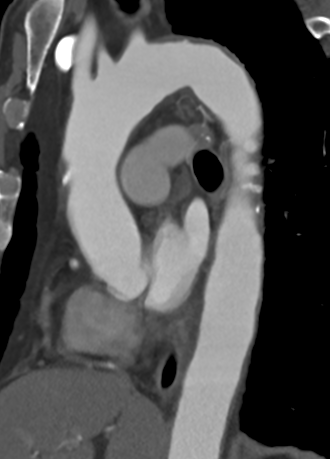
Oblique sagittal (candy-cane) CT angiography reformat of the thoracic aorta.
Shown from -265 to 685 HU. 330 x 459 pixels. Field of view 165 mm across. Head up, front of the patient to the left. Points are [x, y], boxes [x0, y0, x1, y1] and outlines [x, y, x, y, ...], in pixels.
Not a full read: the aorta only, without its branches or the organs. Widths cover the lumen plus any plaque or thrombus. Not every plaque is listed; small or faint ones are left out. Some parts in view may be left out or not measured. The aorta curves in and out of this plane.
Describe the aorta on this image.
Aorta from the ascending part to the diaphragm [62, 38, 261, 458]: no aneurysm, dissection or stenosis, up to about 32 mm wide on this picture. Non-calcified plaque or thrombus: [254, 179]. Wall calcification: [66, 178]; [257, 209].